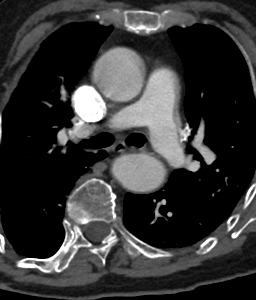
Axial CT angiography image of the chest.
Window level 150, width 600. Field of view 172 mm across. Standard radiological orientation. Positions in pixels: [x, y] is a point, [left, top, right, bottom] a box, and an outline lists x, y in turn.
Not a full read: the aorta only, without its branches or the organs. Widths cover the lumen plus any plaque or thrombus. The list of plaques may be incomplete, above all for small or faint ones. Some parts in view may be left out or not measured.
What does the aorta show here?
Ascending aorta [93, 48, 143, 101]: borderline in width, below aneurysm size; no dissection or stenosis, diameter about 35 mm. Contrast-filled lumen: near 220 HU.
Descending thoracic aorta [112, 154, 165, 191]: no aneurysm, dissection or stenosis, about 25 mm wide, cut at a slant. Contrast-filled lumen: about 230 HU.